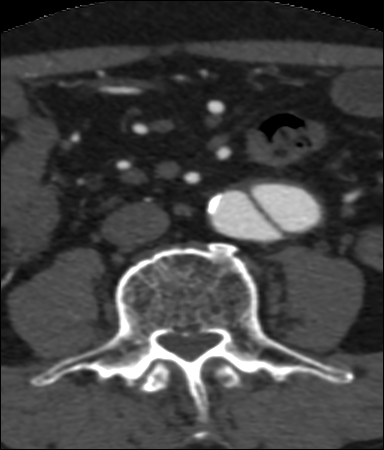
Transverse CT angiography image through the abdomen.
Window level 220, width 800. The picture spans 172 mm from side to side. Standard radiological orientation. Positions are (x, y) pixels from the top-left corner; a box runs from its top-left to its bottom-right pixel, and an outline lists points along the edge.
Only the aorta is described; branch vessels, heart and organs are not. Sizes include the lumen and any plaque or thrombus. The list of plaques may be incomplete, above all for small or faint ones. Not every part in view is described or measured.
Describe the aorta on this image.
Abdominal aorta: (209, 177)-(318, 240)
- finding: dissection
- size: cut lengthwise, about 28 mm wide
- true lumen: outline (228, 191) (245, 194) (281, 236) (269, 240) (246, 239) (219, 231) (212, 223) (212, 215) (222, 207) (222, 201) (228, 196), near 410 HU
- false lumen: (285, 205), about 430 HU
- non-calcified wall material: outline (260, 177) (279, 177) (284, 179) (285, 183) (257, 183) (251, 188) (251, 196) (236, 189) (239, 183), near 50 HU
- calcified plaque: (213, 203)